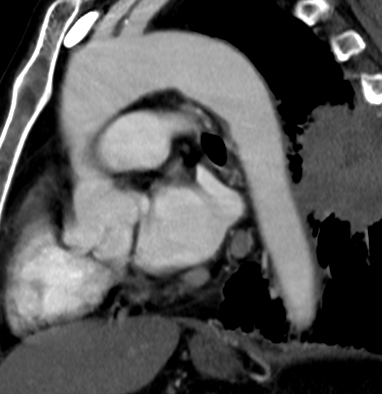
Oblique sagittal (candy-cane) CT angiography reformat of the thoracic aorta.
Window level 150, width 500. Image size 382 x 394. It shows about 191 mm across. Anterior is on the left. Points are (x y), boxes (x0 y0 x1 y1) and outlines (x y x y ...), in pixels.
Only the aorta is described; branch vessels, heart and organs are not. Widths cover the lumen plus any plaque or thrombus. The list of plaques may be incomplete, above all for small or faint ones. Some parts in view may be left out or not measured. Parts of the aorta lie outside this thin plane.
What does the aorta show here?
Aorta from the ascending part to the descending thoracic part outline (162 32 220 42 261 82 312 270 306 319 292 313 239 146 210 106 176 86 139 94 90 132 89 141 86 136 86 163 91 155 109 183 78 183 74 145 62 119 76 47 94 37): slightly wide in the ascending part (borderline), with no dissection or stenosis, up to about 35 mm wide on this picture. Non-calcified wall material: outline (216 115 227 120 230 125 229 131 223 130 223 125 215 118).